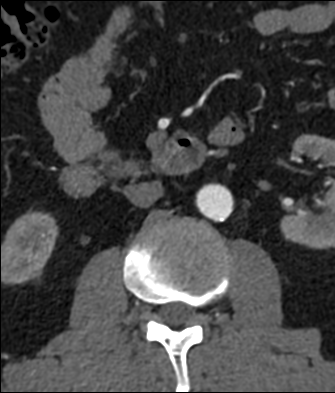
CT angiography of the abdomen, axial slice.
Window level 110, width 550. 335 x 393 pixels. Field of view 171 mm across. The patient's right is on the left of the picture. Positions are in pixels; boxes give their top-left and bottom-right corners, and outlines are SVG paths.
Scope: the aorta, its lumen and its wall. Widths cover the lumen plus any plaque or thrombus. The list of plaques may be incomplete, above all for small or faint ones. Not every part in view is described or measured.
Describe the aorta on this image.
Abdominal aorta outline M210 185L223 187L230 194L231 212L224 219L211 218L198 206V194Z: not aneurysmal, dissected or narrowed, diameter about 18 mm.